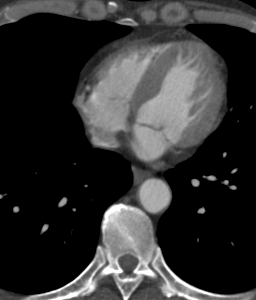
CT angiogram of the chest, axial slice.
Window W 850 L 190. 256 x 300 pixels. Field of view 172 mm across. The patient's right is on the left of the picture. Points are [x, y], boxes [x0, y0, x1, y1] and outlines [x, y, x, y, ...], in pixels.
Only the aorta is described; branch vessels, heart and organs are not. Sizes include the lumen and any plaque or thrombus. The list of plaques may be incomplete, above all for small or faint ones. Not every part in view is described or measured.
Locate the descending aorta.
Outline [148, 179, 160, 180, 165, 184, 169, 192, 167, 204, 155, 212, 143, 208, 137, 199, 138, 189].
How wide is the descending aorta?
Diameter about 22 mm.
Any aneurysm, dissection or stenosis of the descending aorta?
No aneurysm, dissection or stenosis.
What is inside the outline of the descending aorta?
Lumen: about 330 HU.